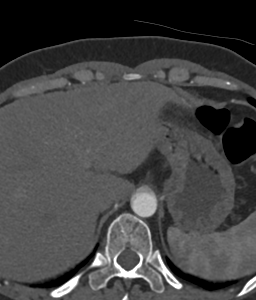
Transverse CT angiography image through the aorta.
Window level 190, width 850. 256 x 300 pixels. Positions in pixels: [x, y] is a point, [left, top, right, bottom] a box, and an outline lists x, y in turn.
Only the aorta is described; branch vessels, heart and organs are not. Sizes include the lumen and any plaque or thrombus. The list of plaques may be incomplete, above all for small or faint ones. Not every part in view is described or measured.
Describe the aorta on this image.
[{"segment": "aorta", "location": "outline [143, 193, 148, 194, 155, 199, 155, 208, 153, 212, 149, 215, 143, 216, 138, 214, 133, 208, 137, 195]", "finding": "single lumen, without aneurysm or stenosis"}]